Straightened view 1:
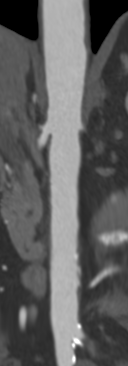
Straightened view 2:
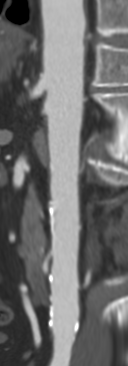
CT angiography: the aorta straightened along its center line, two perpendicular views.
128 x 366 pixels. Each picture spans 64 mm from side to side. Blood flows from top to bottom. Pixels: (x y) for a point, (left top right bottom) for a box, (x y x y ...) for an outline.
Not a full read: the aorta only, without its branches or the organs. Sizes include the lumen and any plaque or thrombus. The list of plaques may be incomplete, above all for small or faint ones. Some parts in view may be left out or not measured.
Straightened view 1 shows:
Aorta from the diaphragm to the abdominal part (39 0 89 365): not aneurysmal, dissected or narrowed, up to about 22 mm wide on this picture. Wall calcification: (76 341); (78 326).
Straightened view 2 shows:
Aorta from the diaphragm to the abdominal part (39 0 89 365): not aneurysmal, dissected or narrowed, up to about 22 mm wide on this picture. Wall calcification: (50 323); (51 210); (76 326).
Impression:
No aneurysm, dissection or stenosis here. Atherosclerosis, with calcified plaque.